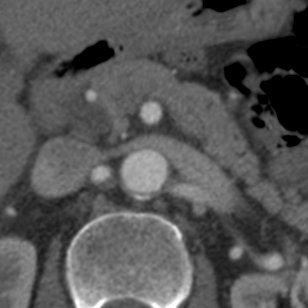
Transverse CT angiogram image through the aorta.
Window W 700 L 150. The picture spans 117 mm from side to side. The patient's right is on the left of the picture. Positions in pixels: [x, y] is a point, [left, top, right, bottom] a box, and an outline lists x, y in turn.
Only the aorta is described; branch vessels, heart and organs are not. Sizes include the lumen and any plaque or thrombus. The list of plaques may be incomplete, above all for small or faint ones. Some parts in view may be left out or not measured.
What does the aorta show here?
[{"segment": "aorta", "location": "[118, 146, 172, 200]", "finding": "no aneurysm, dissection or stenosis", "size": "diameter about 21 mm", "contrast-filled lumen": "[144, 169]"}]